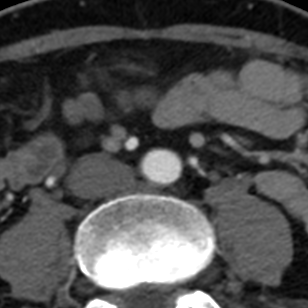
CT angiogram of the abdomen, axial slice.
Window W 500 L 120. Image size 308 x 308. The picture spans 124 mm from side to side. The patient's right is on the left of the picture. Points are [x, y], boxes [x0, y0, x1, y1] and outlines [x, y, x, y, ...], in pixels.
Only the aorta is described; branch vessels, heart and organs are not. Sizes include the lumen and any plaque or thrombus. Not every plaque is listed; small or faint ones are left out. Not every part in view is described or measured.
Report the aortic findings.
Abdominal aorta outline [153, 151, 167, 151, 178, 159, 178, 175, 173, 180, 152, 180, 143, 171, 145, 157]: no aneurysm, dissection or stenosis, 15 x 12 mm.